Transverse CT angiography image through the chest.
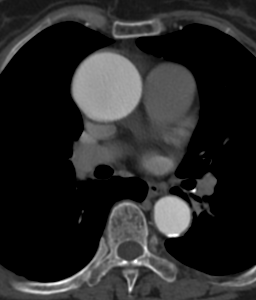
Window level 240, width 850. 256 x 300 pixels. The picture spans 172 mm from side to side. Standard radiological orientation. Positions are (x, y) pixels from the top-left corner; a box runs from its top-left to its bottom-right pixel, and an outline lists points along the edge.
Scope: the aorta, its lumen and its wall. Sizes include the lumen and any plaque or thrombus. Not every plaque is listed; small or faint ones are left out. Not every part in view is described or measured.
Findings:
Proximal ascending aorta outline (102, 53) (115, 54) (127, 60) (136, 70) (140, 81) (140, 94) (137, 102) (125, 115) (118, 118) (99, 119) (90, 117) (74, 96) (74, 82) (81, 66) (90, 57): dilated, diameter about 45 mm. Lumen: near 340 HU.
Descending aorta outline (165, 197) (175, 197) (179, 199) (189, 210) (187, 226) (175, 237) (167, 237) (155, 221) (155, 205) (160, 199): not aneurysmal, dissected or narrowed, 28 x 24 mm. Wall calcification: (174, 235), on the posterior side.
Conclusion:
Dilatation of the proximal ascending aorta. Atherosclerosis, with aortic wall calcification.